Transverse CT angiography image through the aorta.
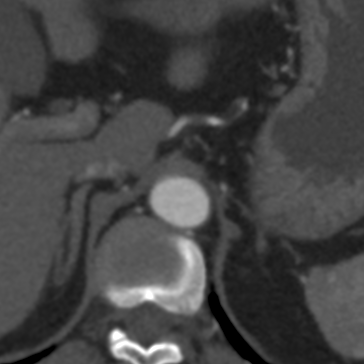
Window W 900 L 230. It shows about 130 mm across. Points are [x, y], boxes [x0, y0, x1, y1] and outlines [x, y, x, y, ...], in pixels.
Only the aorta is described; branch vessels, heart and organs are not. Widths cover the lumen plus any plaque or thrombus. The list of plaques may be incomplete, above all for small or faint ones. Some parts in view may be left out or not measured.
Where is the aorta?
Outline [166, 178, 188, 178, 202, 188, 208, 198, 208, 210, 198, 224, 173, 224, 152, 207, 152, 190].
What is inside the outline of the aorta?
Patent lumen: near 360 HU.
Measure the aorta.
21 x 17 mm.
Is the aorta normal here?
No aneurysm, dissection or stenosis.